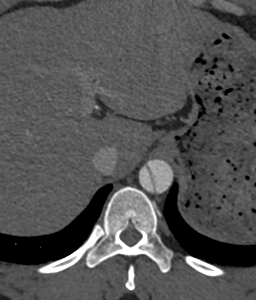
Axial CT angiogram image of the aorta.
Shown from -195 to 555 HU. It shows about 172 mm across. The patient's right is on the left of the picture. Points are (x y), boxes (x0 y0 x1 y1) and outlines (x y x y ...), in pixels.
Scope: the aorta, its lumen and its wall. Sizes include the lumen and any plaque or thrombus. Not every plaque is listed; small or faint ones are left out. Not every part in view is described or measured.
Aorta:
Aorta (140 160 172 191): dissection, 22 x 21 mm. True lumen: outline (143 167 146 168 150 176 152 183 151 191 147 190 140 182 140 171), on the right side. False lumen: outline (153 160 163 161 169 166 172 173 169 185 162 191 157 191 155 188 153 172 148 163), on the left side, about 280 HU.
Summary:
Dissection of the aorta.